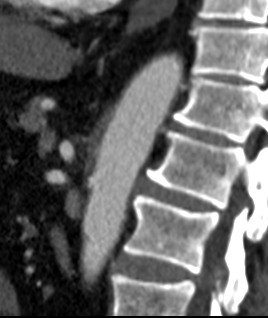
Sagittal CT angiogram reformat of the abdominal aorta.
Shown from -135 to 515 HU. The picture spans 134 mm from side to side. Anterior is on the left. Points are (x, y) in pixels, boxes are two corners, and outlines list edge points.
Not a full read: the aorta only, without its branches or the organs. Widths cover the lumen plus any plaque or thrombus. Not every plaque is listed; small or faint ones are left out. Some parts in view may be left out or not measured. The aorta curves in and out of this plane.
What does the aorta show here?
Aorta from the diaphragm to the abdominal part outline (162, 57) (174, 57) (180, 65) (177, 91) (153, 133) (145, 159) (126, 195) (123, 208) (126, 214) (118, 226) (117, 236) (103, 256) (98, 272) (89, 272) (84, 264) (88, 239) (84, 221) (93, 192) (88, 185) (98, 163) (103, 138) (131, 83) (154, 60): no aneurysm, dissection or stenosis, up to about 23 mm wide on this picture.